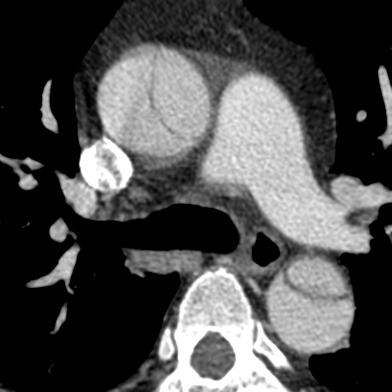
CT angiogram of the chest, axial slice.
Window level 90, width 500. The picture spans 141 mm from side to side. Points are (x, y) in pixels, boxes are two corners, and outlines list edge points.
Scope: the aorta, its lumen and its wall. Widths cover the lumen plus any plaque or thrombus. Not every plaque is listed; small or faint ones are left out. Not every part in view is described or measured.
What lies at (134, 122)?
False lumen of the ascending aorta.
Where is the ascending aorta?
Outline (139, 49) (175, 51) (203, 79) (209, 95) (209, 120) (205, 132) (186, 149) (173, 154) (139, 153) (128, 147) (118, 147) (105, 130) (99, 113) (99, 85) (118, 62).
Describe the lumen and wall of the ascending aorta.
True lumen: outline (142, 49) (154, 49) (154, 58) (161, 54) (162, 49) (175, 51) (202, 78) (209, 95) (209, 116) (205, 130) (199, 136) (193, 136) (190, 141) (183, 139) (165, 119) (150, 91) (144, 94) (112, 71) (116, 64) (128, 56) (139, 55), along the left anterior wall, near 210 HU. False lumen: outline (109, 72) (147, 96) (149, 106) (160, 109) (164, 117) (162, 124) (166, 124) (173, 135) (185, 140) (188, 143) (186, 148) (176, 153) (170, 149) (168, 154) (150, 154) (138, 152) (132, 145) (117, 143) (111, 136) (107, 120) (103, 120) (99, 112) (99, 85), along the right posterior wall, near 190 HU.
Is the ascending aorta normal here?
Dissected, with a true and a false lumen.
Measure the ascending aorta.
Measuring 40 by 38 mm.
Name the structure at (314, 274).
True lumen of the descending aorta.
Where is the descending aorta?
Outline (306, 254) (314, 254) (334, 268) (352, 307) (347, 332) (330, 347) (318, 351) (298, 351) (268, 328) (269, 294) (288, 268).
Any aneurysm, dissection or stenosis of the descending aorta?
Dissection.
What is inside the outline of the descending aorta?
True lumen: (314, 274), on the anterior side, near 190 HU. False lumen: outline (279, 281) (312, 301) (330, 298) (335, 303) (348, 299) (352, 315) (343, 336) (318, 351) (297, 350) (286, 343) (269, 318) (269, 295), on the posterior side, near 200 HU.
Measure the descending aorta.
Diameter about 32 mm.
The ascending aorta is involved: Stanford type A.